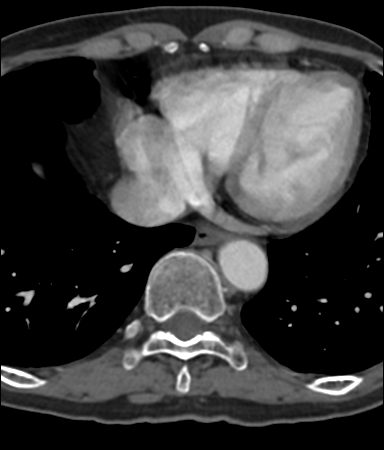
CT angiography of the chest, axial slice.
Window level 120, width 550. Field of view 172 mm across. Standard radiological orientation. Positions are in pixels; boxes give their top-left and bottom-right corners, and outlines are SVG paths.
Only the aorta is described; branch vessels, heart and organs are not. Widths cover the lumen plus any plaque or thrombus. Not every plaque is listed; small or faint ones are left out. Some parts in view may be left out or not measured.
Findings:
Descending thoracic aorta x1=219 y1=240 x2=266 y2=288: single lumen, without aneurysm or stenosis, 23 x 20 mm.
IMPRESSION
No aneurysm, dissection or stenosis here.